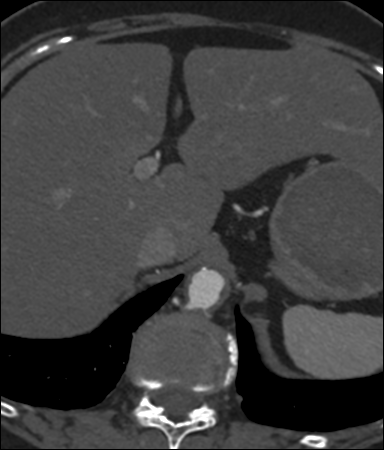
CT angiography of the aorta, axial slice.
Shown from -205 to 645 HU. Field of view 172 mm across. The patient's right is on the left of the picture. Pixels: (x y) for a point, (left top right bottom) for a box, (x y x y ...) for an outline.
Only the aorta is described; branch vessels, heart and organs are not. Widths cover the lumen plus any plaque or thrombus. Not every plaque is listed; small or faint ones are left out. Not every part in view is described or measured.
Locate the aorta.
(185 267 227 311).
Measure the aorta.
Diameter about 19 mm.
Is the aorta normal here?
Not aneurysmal, dissected or narrowed.
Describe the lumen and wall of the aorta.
Contrast-filled lumen: outline (201 267 215 270 224 279 219 298 206 309 195 308 189 302 189 284 194 273), about 330 HU.